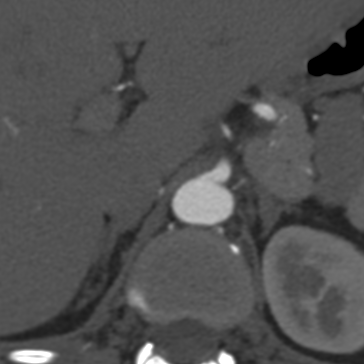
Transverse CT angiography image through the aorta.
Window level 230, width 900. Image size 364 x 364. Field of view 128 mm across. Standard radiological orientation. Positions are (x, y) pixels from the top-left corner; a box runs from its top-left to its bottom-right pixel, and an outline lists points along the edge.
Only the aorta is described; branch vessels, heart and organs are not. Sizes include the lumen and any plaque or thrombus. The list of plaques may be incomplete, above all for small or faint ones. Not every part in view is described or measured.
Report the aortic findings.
Aorta (173, 174)-(232, 225): single lumen, without aneurysm or stenosis, 21 x 18 mm.